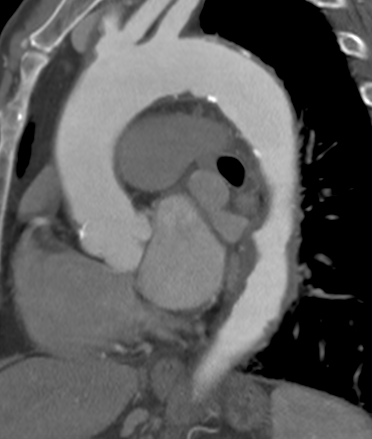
Oblique sagittal (candy-cane) CT angiography reformat of the thoracic aorta.
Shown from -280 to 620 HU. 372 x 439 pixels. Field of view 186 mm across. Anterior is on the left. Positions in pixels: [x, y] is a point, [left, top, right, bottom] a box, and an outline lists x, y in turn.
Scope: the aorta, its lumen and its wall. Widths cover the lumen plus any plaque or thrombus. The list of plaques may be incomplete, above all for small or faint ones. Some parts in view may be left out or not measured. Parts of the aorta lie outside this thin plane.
Findings:
Aorta from the ascending part to the descending thoracic part [57, 32, 303, 378]: single lumen, without dissection or stenosis; this cut does not show the true width, greatest width here about 32 mm. Non-calcified plaque or thrombus: outline [251, 240, 259, 246, 260, 257, 244, 288, 241, 281, 245, 279, 244, 272, 251, 258]; outline [263, 171, 274, 188, 274, 198, 271, 202, 271, 215, 268, 221, 252, 234, 252, 228, 256, 225, 258, 218, 264, 216, 262, 212, 270, 201, 264, 191, 266, 188, 258, 181]; outline [293, 220, 300, 223, 302, 230, 298, 235, 297, 246, 294, 248, 295, 253, 291, 255, 299, 260, 295, 269, 299, 278, 293, 292, 294, 296, 287, 302, 287, 308, 279, 312, 279, 303, 287, 276, 285, 243].
Conclusion:
No dissection or stenosis here. Non-calcified plaque or thrombus.